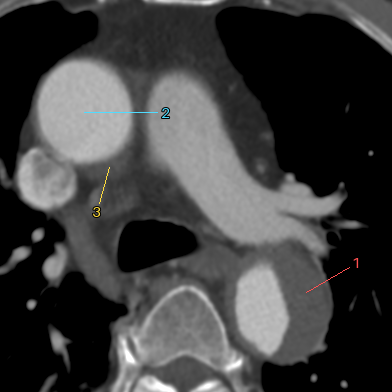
Transverse CT angiography image through the chest.
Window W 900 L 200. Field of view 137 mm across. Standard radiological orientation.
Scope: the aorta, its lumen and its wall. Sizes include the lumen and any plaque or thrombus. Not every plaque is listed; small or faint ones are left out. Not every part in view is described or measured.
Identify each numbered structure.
1. Wall thickening in the descending thoracic aorta.
2. Contrast-filled lumen of the ascending aorta.
3. Non-calcified wall material in the ascending aorta.
Non-enhancing wall thickening of the descending thoracic aorta. Non-calcified plaque or thrombus.